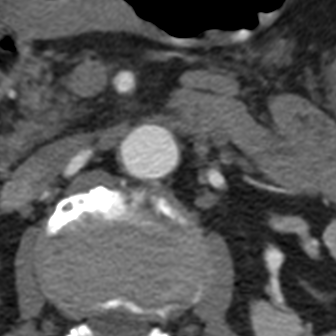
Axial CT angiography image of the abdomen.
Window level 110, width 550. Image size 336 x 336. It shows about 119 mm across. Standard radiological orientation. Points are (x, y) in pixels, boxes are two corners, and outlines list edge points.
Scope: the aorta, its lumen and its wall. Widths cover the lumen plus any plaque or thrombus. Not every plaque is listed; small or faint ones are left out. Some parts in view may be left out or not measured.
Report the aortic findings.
[{"segment": "abdominal aorta", "location": "(122, 125)-(176, 177)", "finding": "not aneurysmal, dissected or narrowed", "size": "measuring 19 by 19 mm"}]